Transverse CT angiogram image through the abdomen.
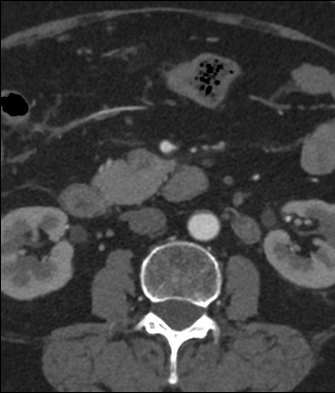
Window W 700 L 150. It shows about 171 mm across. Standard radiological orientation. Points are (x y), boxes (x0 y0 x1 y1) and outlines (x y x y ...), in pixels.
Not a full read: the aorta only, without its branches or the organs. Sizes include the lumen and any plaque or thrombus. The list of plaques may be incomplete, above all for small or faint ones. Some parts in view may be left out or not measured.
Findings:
Abdominal aorta (190 215 216 237): not aneurysmal, dissected or narrowed, measuring 14 by 12 mm.
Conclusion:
No aneurysm, dissection or stenosis here.